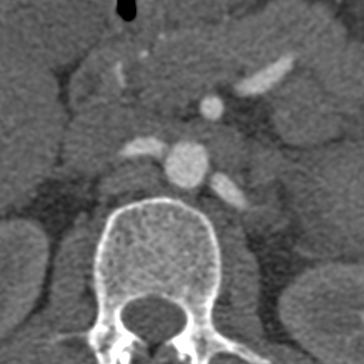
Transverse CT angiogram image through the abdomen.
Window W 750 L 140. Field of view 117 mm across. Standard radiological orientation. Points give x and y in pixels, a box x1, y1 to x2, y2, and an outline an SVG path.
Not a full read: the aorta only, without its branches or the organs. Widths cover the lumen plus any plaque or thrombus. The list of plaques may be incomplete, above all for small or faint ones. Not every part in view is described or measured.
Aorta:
Abdominal aorta x1=165 y1=141 x2=208 y2=188: single lumen, without aneurysm or stenosis, measuring 16 by 14 mm.
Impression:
No aneurysm, dissection or stenosis here.